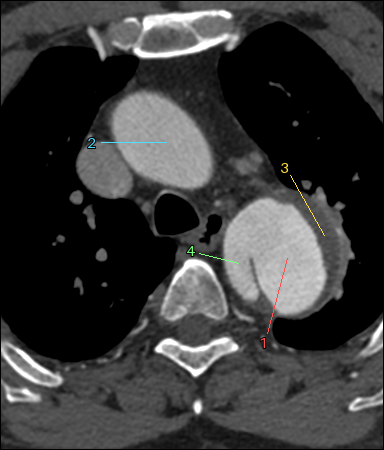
Axial CT angiogram image of the chest.
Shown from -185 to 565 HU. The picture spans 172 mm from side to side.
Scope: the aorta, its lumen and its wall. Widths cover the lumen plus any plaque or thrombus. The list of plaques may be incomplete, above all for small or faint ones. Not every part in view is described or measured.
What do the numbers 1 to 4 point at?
1. False lumen of the descending aorta.
2. Contrast-filled lumen of the ascending aorta.
3. Non-calcified plaque or thrombus in the descending aorta.
4. True lumen of the descending aorta.
Aneurysm with dissection of the descending aorta. The ascending aorta is spared here and on the rest of the scan: Stanford type B.